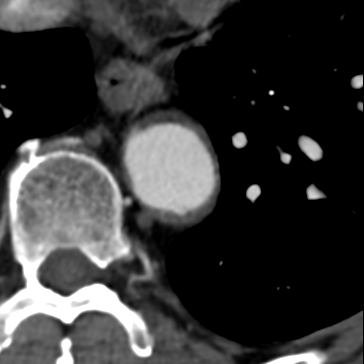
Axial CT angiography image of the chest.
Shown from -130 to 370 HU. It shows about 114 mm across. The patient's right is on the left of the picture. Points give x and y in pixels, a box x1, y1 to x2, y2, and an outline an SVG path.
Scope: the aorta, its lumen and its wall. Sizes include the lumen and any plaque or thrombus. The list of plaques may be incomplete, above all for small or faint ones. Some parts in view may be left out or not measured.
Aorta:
Descending thoracic aorta x1=125 y1=113 x2=218 y2=221: not aneurysmal, dissected or narrowed, about 27 mm wide, cut at a slant. Non-calcified wall material: outline M157 113H179L196 126L189 129L177 123H161L142 129L140 126Z, along the anterior wall; outline M211 194L214 201L194 219L170 221L155 212L160 209L184 215L202 205Z, on the posterior side.
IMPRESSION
No aneurysm, dissection or stenosis here. Atherosclerosis, with non-calcified plaque or thrombus.